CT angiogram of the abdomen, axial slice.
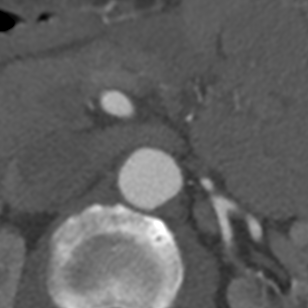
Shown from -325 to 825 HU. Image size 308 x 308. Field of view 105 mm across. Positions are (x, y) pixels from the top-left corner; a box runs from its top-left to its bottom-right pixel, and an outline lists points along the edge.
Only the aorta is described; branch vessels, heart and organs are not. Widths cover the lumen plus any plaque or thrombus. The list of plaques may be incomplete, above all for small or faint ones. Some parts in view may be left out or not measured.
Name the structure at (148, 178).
Patent lumen of the abdominal aorta.
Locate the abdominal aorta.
(121, 150)-(179, 206).
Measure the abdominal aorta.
Diameter about 20 mm.
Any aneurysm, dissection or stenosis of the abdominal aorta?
Single lumen, without aneurysm or stenosis.
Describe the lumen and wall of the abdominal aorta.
Patent lumen: near 450 HU.